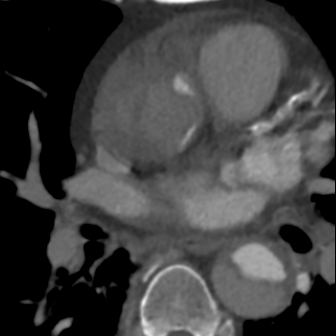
Axial CT angiography image of the chest.
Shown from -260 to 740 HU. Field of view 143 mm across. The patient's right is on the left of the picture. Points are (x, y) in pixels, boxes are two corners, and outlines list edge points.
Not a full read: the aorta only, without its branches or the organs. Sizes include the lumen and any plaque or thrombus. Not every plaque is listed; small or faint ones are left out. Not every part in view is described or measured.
FINDINGS
Ascending aorta outline (143, 56) (158, 57) (177, 65) (194, 82) (200, 97) (200, 122) (194, 137) (179, 152) (166, 159) (136, 160) (121, 154) (107, 140) (97, 119) (97, 94) (103, 78) (117, 64): dissected, with a true and a false lumen, about 45 mm across. True lumen: (180, 85), on the left anterior side; (181, 142), on the left posterior side. False lumen: (137, 112), about 100 HU. Non-calcified wall material: (170, 83), on the left anterior side; (183, 130), on the left posterior side.
Descending aorta outline (245, 238) (272, 241) (288, 256) (293, 267) (293, 285) (288, 297) (277, 308) (258, 316) (237, 314) (221, 300) (213, 281) (213, 269) (221, 256) (234, 243): dissection, diameter about 34 mm. True lumen: outline (250, 241) (270, 243) (269, 248) (283, 263) (286, 278) (279, 281) (278, 275) (269, 273) (269, 278) (264, 283) (275, 284) (275, 291) (266, 291) (261, 284) (253, 286) (248, 283) (237, 273) (237, 268) (231, 262) (235, 248) (240, 243), on the anterior side. False lumen: outline (222, 257) (239, 281) (247, 282) (253, 287) (261, 285) (266, 292) (275, 292) (278, 287) (284, 287) (293, 281) (288, 297) (268, 313) (258, 316) (237, 314) (221, 300) (213, 281) (213, 276) (216, 275) (213, 269), along the right posterior wall, about 160 HU. Non-calcified wall material: outline (272, 243) (288, 256) (293, 267) (292, 280) (287, 280) (283, 261) (270, 248), on the left anterior side, near 70 HU.
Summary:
Dissection of the ascending aorta and descending aorta. Stanford type A dissection, since it involves the ascending aorta.